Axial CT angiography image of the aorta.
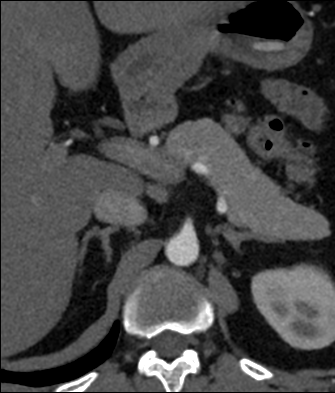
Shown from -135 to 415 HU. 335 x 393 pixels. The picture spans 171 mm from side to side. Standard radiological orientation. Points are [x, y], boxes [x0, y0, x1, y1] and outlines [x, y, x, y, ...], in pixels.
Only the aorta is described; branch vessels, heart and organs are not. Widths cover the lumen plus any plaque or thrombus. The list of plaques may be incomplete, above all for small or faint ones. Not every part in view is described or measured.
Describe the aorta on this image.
Aorta outline [185, 229, 193, 232, 197, 253, 185, 264, 180, 264, 169, 257, 168, 246]: normal, short axis about 14 mm (oblique cut). Patent lumen: about 250 HU.